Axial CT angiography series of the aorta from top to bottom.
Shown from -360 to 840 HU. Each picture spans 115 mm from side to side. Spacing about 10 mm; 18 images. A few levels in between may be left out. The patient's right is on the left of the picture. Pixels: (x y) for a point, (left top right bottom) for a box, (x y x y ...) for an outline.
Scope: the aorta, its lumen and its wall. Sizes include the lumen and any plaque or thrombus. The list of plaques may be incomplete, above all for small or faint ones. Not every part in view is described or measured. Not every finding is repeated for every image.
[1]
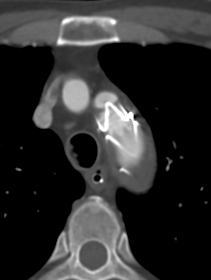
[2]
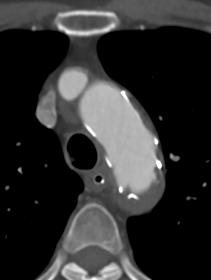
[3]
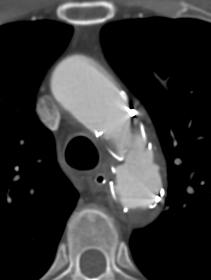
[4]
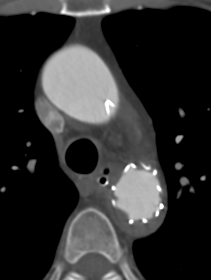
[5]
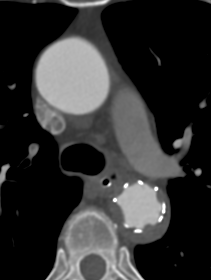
Image 4. Ascending aorta (41 45 119 124): slightly wide (borderline), with no dissection or stenosis, short axis about 37 mm (oblique cut). Descending thoracic aorta (109 165 163 234): dissected, with a true and a false lumen, short axis about 30 mm (oblique cut). True lumen: (136 195), on the anterior side. False lumen: (111 195), on the right side; (135 229), along the posterior wall. A stent is in place; its struts show as bright spots around the lumen.
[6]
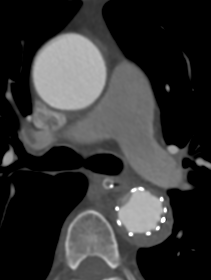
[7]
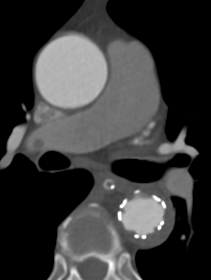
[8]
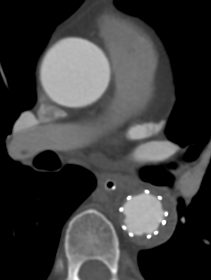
Image 7. Ascending aorta (35 33 106 108): mild dilatation, measuring 42 by 39 mm. Descending thoracic aorta (121 190 174 245): dissection, about 30 mm across. True lumen: (141 214). False lumen: (161 234), on the left posterior side, near 50 HU. A stent is in place; its struts show as bright spots around the lumen.
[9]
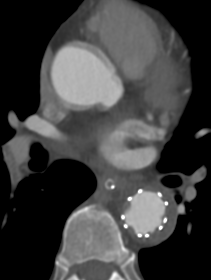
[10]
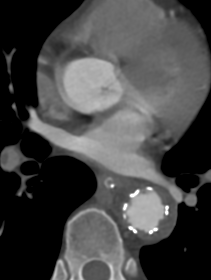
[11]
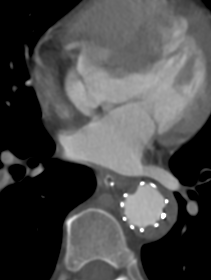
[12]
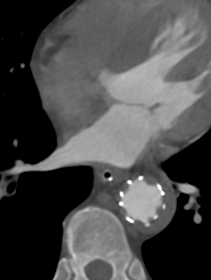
Image 12. Descending thoracic aorta (121 176 175 232): dissection, with two lumens, 31 x 29 mm. True lumen: (141 200), on the right side. False lumen: (164 214), along the left wall, about 60 HU. Bright stent struts ring the lumen.
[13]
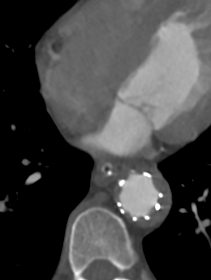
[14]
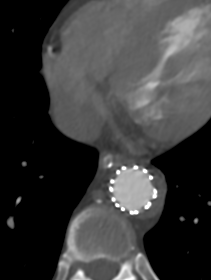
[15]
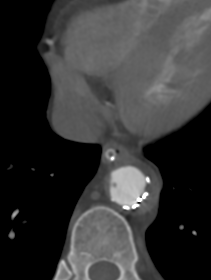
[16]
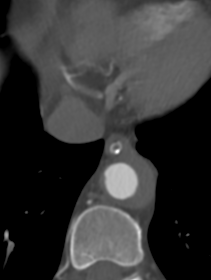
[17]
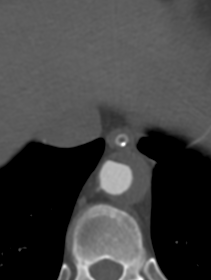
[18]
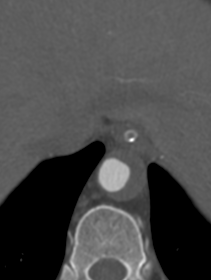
Image 14. Descending thoracic aorta (114 166 165 216): dissected, with a true and a false lumen, measuring 29 by 27 mm. True lumen: (132 189), on the right side. False lumen: (158 182), on the left side, about 40 HU. A stent is in place; its struts show as bright spots around the lumen.
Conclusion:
Dissection of the aortic arch and descending thoracic aorta, seen from images 1 to 18, widest on image 5 (short axis about 32 mm). Mild dilatation of the ascending aorta, seen from images 5 to 7. Stanford type B dissection, since the ascending aorta is not involved.